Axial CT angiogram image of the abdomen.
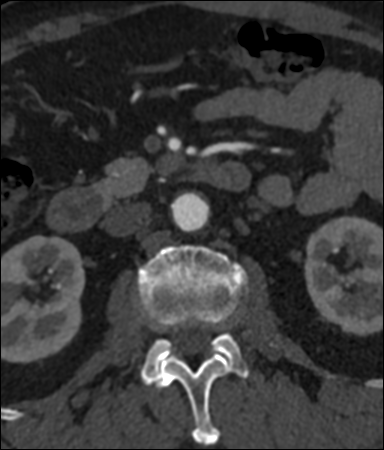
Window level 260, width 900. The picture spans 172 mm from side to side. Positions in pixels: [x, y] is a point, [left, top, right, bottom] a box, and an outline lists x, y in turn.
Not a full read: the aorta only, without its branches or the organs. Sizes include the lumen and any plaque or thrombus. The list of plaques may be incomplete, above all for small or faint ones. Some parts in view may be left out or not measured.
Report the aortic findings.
Abdominal aorta: outline [183, 194, 197, 195, 207, 205, 206, 221, 194, 230, 183, 230, 174, 221, 173, 202]
- finding: not aneurysmal, dissected or narrowed
- size: 17 x 16 mm